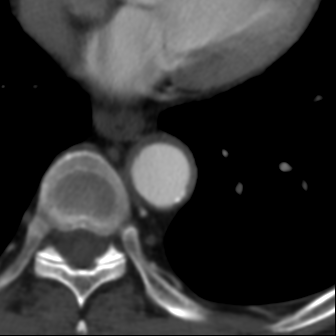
Axial CT angiography image of the chest.
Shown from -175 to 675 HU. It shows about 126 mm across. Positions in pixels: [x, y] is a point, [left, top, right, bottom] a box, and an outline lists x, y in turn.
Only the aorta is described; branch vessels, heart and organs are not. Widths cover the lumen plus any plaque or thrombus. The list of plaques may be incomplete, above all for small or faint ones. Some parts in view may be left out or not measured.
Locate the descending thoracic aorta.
Outline [155, 143, 176, 147, 189, 163, 185, 196, 168, 207, 151, 203, 133, 182, 134, 160, 145, 147].
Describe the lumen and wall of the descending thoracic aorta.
Patent lumen: about 400 HU.
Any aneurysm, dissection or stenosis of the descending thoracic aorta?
Single lumen, without aneurysm or stenosis.
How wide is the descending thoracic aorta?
About 23 mm across.